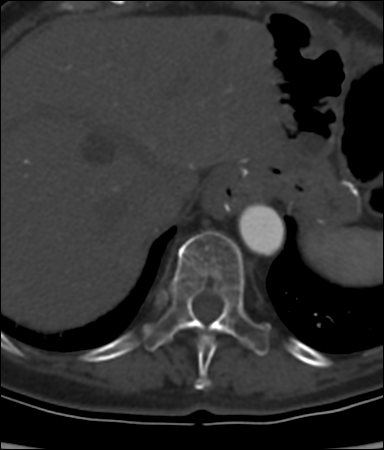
Axial CT angiogram image of the aorta.
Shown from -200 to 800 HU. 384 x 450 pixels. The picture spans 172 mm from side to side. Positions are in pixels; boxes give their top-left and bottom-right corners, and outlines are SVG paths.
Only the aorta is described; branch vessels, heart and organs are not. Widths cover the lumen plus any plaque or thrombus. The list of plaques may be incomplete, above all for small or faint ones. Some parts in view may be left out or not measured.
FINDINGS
Aorta x1=239 y1=206 x2=282 y2=254: no aneurysm, dissection or stenosis, about 19 mm wide, cut at a slant. Contrast-filled lumen: near 420 HU.
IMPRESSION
No aneurysm, dissection or stenosis here.